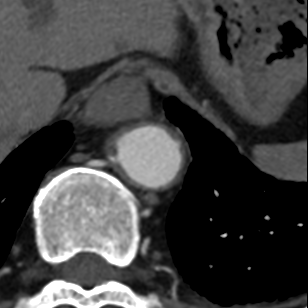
Transverse CT angiogram image through the chest.
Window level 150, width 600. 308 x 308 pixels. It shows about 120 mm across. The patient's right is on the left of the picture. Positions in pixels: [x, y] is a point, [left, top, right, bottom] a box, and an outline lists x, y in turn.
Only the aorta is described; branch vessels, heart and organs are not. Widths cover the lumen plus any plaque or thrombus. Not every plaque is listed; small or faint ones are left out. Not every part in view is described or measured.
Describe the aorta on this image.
[{"segment": "descending aorta", "location": "[115, 121, 184, 191]", "finding": "single lumen, without aneurysm or stenosis", "size": "measuring 27 by 27 mm", "contrast-filled lumen": "outline [144, 127, 162, 130, 176, 144, 179, 154, 178, 168, 172, 177, 157, 186, 148, 186, 134, 179, 117, 160, 120, 140, 128, 133], near 260 HU", "non-calcified wall material": "outline [120, 165, 139, 183, 148, 187, 162, 185, 163, 188, 157, 191, 134, 188, 118, 172, 117, 167], on the right posterior side"}]